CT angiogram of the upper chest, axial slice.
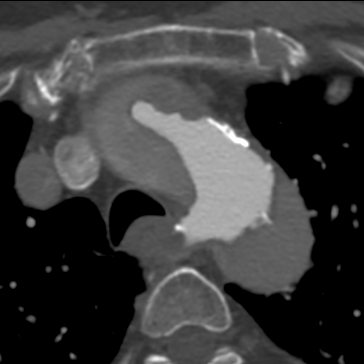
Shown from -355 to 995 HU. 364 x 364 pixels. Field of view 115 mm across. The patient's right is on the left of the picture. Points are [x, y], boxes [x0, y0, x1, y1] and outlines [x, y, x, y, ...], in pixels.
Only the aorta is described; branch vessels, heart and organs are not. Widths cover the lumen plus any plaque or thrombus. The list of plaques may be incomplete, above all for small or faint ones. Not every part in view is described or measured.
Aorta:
Aortic arch outline [151, 72, 168, 72, 187, 81, 214, 119, 247, 136, 289, 181, 311, 237, 309, 262, 293, 282, 274, 290, 252, 290, 234, 282, 204, 243, 180, 230, 186, 200, 144, 184, 101, 147, 95, 133, 97, 111, 125, 85]: dissection, with two lumens, seen along its length, about 33 mm in width. True lumen: outline [136, 100, 187, 119, 206, 115, 214, 138, 249, 146, 275, 175, 270, 209, 259, 205, 260, 219, 250, 220, 232, 241, 217, 235, 189, 239, 180, 219, 197, 196, 195, 185, 171, 142, 131, 118], near 540 HU. False lumen: outline [151, 72, 176, 74, 207, 105, 207, 113, 198, 118, 164, 112, 143, 99, 130, 107, 134, 124, 164, 138, 164, 147, 179, 156, 183, 177, 177, 177, 177, 171, 168, 175, 174, 191, 144, 184, 101, 147, 95, 133, 97, 111, 119, 98, 125, 85]; outline [277, 172, 296, 192, 298, 213, 309, 228, 311, 253, 309, 262, 293, 282, 274, 290, 252, 290, 225, 273, 205, 241, 213, 238, 232, 242, 246, 229, 261, 225, 276, 232, 278, 228, 273, 222, 277, 217, 270, 210]. Wall calcification: [243, 142].
Conclusion:
Dissection of the aortic arch. Calcified plaque.